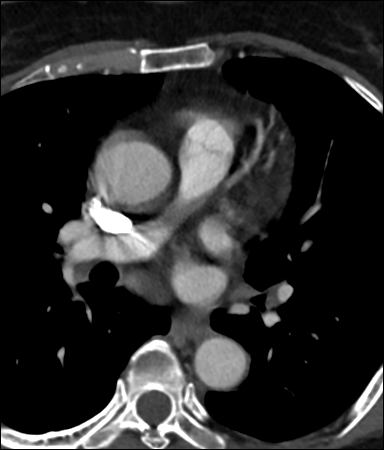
CT angiogram of the chest, axial slice.
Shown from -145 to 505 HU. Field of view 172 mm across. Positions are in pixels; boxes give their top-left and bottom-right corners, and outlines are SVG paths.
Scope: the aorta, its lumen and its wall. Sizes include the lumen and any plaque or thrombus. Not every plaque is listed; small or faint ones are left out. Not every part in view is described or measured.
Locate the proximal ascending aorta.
x1=92 y1=135 x2=174 y2=210.
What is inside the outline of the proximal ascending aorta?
Patent lumen: near 240 HU.
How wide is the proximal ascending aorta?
Measuring 38 by 34 mm.
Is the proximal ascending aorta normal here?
Slightly wide (borderline), with no dissection or stenosis.
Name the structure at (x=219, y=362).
Patent lumen of the descending aorta.
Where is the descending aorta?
x1=195 y1=338 x2=249 y2=387.
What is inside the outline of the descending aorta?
Patent lumen: about 270 HU. Non-calcified wall material: (x=245, y=374), on the left posterior side.
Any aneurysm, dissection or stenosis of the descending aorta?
Not aneurysmal, dissected or narrowed.
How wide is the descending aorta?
Diameter about 24 mm.